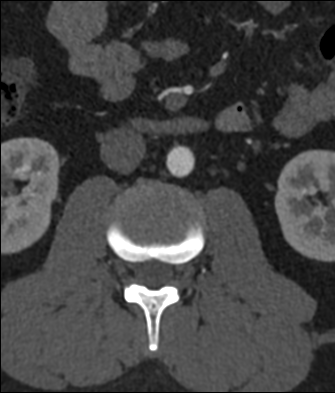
Axial CT angiography image of the abdomen.
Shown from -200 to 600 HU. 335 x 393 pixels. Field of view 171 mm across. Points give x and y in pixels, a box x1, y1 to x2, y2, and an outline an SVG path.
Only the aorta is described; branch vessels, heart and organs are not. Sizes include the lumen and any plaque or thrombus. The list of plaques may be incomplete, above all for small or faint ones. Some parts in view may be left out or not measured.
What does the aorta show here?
Abdominal aorta: outline M174 148H186L193 157L192 167L184 175H175L168 167V154Z
- finding: unremarkable
- size: measuring 15 by 13 mm
- patent lumen: near 320 HU